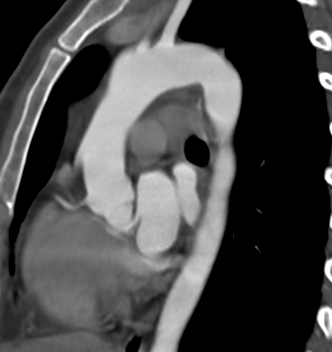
CT angiography, oblique sagittal view along the aortic arch.
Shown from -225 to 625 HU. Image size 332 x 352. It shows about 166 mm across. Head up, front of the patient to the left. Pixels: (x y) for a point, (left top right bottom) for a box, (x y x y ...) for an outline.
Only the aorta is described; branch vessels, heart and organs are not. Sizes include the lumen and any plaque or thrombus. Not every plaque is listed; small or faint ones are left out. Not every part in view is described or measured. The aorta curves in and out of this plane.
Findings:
Aorta from the ascending part to the descending thoracic part outline (160 41 219 56 239 85 237 114 225 136 208 112 200 80 161 90 126 127 122 139 122 169 133 191 132 204 89 205 80 146 107 97 114 67 122 56 142 48 140 43 153 48): normal, up to about 25 mm wide on this picture.
Aorta from the descending thoracic part to the diaphragm outline (225 150 229 177 221 192 225 217 219 244 184 318 187 322 180 326 180 345 172 351 153 351 155 327 161 325 160 313 171 298 171 284 181 277 185 259 194 252 200 223 206 221 205 211 217 194 215 181): unremarkable, cut off-center by this plane.
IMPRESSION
Normal aorta here.